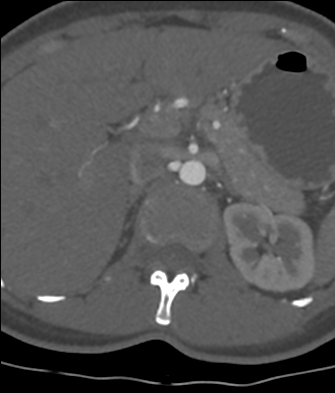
Axial CT angiography image of the abdomen.
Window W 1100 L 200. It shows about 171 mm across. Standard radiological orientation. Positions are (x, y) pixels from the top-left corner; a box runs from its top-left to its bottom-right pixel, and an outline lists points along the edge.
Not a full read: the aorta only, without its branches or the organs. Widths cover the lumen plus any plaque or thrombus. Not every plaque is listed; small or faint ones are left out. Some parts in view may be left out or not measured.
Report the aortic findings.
Abdominal aorta outline (187, 162) (198, 162) (202, 166) (203, 177) (198, 182) (187, 182) (181, 177) (181, 168): unremarkable, diameter about 12 mm.